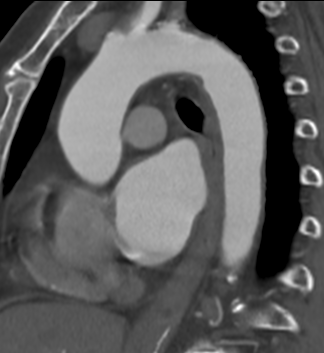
CT angiogram, oblique sagittal view along the aortic arch.
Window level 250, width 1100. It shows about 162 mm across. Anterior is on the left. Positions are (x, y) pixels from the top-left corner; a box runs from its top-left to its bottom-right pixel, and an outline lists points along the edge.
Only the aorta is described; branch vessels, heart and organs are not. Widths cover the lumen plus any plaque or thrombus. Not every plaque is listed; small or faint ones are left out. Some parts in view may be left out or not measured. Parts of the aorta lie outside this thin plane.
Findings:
Aorta from the ascending part to the descending thoracic part outline (168, 22) (231, 52) (257, 94) (264, 135) (260, 211) (250, 248) (232, 266) (224, 263) (222, 246) (221, 130) (196, 74) (160, 74) (135, 90) (120, 126) (118, 165) (101, 184) (75, 171) (58, 138) (64, 101) (110, 32) (153, 30): no aneurysm, dissection or stenosis, greatest width here about 32 mm.
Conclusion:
No aneurysm, dissection or stenosis here.